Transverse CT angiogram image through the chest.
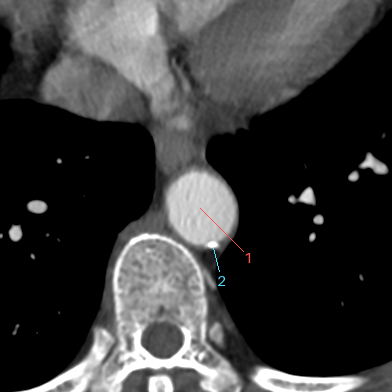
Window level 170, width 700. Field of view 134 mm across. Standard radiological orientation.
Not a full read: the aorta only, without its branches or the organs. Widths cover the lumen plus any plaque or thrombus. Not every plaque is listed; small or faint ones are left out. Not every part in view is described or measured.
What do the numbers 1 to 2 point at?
1. Patent lumen of the descending thoracic aorta.
2. Calcified plaque in the descending thoracic aorta.
No aneurysm, dissection or stenosis here. Atherosclerosis, with aortic wall calcification.